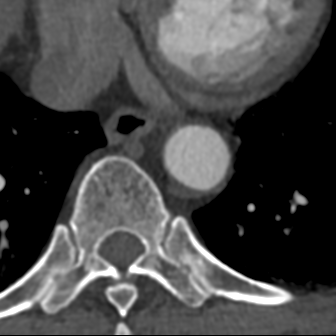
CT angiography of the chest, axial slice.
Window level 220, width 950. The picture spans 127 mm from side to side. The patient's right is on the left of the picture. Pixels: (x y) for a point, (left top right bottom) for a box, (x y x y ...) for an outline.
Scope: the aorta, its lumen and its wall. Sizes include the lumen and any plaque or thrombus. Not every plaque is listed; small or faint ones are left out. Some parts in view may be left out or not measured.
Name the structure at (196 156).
Contrast-filled lumen of the descending aorta.
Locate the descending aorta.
(165 126 227 188).
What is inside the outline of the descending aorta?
Contrast-filled lumen: about 360 HU.
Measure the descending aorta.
Diameter about 24 mm.
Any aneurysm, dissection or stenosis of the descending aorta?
Not aneurysmal, dissected or narrowed.